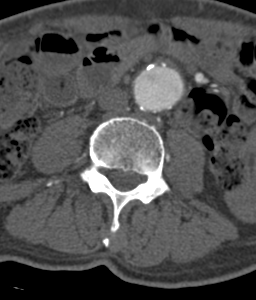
CT angiography of the abdomen, axial slice.
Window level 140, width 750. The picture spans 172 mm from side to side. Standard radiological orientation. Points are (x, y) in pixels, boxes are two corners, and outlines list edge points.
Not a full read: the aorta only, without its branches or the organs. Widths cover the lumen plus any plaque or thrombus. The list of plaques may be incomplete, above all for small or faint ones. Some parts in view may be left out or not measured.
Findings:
Abdominal aorta outline (154, 62) (167, 62) (173, 66) (181, 80) (182, 91) (180, 96) (169, 108) (163, 108) (157, 111) (150, 109) (142, 110) (135, 98) (135, 80) (149, 64): aneurysmal, measuring 35 by 31 mm. Non-calcified wall material: (170, 66), on the left anterior side. Wall calcification: (142, 108), on the right posterior side; (150, 66), along the anterior wall.
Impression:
Aneurysm of the abdominal aorta. Calcified plaque and non-calcified plaque or thrombus.